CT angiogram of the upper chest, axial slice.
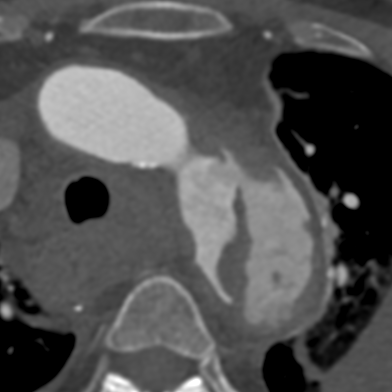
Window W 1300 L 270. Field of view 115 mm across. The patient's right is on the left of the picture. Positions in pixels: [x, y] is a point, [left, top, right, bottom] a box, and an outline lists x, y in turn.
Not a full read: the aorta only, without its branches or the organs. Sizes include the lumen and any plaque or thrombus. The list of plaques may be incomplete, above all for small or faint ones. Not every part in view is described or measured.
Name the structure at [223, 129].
Non-calcified wall material in the aortic arch.
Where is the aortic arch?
Outline [65, 58, 82, 58, 93, 67, 139, 74, 168, 87, 208, 97, 246, 117, 256, 127, 274, 157, 313, 202, 327, 282, 322, 301, 304, 319, 258, 331, 225, 317, 204, 289, 179, 239, 170, 172, 162, 166, 139, 169, 102, 159, 72, 117, 45, 91, 45, 78].
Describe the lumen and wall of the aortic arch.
True lumen: [123, 119], about 540 HU. False lumen: [277, 226], near 330 HU. Non-calcified wall material: [223, 129]; [231, 269]; [311, 297].
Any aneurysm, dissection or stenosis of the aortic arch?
Partly dissected.
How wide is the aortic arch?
Seen along its length, about 39 mm in width.